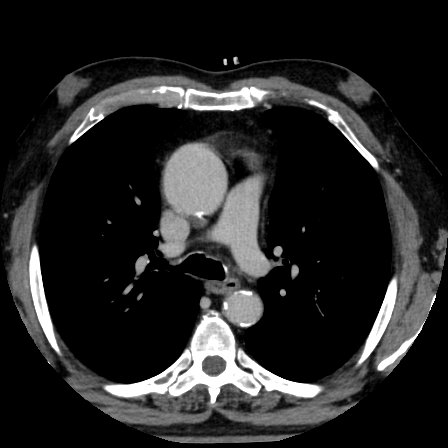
Axial CT image of the chest.
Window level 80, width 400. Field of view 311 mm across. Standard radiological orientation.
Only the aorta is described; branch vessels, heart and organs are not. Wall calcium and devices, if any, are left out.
The image passes through the ascending aorta and descending thoracic aorta.
Impression:
Contrast-enhanced, venous phase. Attenuation in the aorta is near 140 HU. No significant aortic disease.